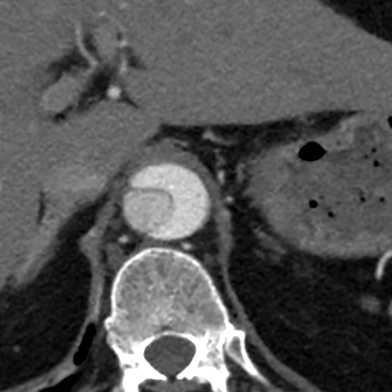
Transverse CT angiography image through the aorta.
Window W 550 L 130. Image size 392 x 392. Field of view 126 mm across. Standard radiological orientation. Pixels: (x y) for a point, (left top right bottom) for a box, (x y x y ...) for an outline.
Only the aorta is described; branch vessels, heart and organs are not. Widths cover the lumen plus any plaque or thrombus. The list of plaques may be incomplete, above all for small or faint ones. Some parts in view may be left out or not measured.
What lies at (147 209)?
True lumen of the aorta.
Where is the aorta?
(126 164 208 238).
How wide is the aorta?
Measuring 27 by 24 mm.
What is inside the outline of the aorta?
True lumen: outline (131 191 165 193 171 212 164 224 157 224 153 230 135 228 126 214 126 196), along the right wall. False lumen: (188 201), along the left wall, about 290 HU.
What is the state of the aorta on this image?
Dissection.